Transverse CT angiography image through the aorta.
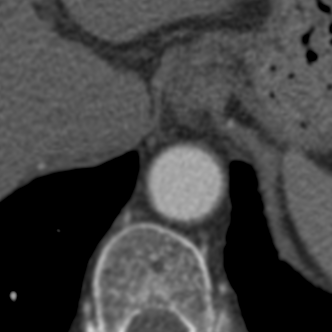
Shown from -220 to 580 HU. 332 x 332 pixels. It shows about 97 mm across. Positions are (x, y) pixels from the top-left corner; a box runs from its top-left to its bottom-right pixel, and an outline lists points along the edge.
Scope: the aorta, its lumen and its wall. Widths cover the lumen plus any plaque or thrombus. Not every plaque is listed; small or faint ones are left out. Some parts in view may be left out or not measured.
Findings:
Aorta (150, 148)-(220, 218): no aneurysm, dissection or stenosis, diameter about 21 mm.
Conclusion:
No aneurysm, dissection or stenosis here.